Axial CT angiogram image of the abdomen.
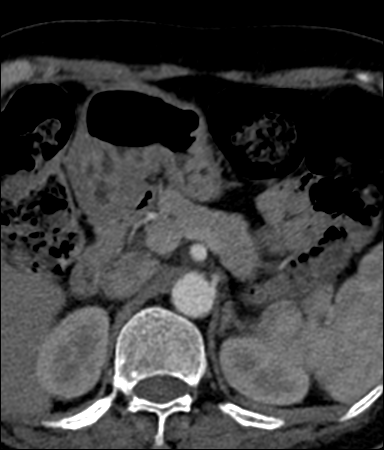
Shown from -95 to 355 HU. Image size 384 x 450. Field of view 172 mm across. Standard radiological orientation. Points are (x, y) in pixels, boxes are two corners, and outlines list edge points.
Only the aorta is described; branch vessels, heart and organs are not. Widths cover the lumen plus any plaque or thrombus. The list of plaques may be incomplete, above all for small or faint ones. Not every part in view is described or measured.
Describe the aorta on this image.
Abdominal aorta (173, 275)-(213, 314): single lumen, without aneurysm or stenosis, about 18 mm across.